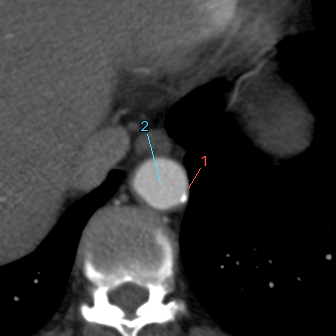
CT angiogram of the chest, axial slice.
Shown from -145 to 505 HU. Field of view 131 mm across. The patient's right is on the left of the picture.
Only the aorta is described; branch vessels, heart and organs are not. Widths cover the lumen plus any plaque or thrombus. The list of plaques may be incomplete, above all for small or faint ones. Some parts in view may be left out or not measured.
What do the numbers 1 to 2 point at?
1. Wall calcification in the descending thoracic aorta.
2. Patent lumen of the descending thoracic aorta.
No aneurysm, dissection or stenosis here. Atherosclerosis, with aortic wall calcification.